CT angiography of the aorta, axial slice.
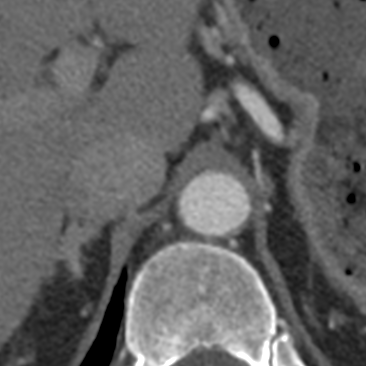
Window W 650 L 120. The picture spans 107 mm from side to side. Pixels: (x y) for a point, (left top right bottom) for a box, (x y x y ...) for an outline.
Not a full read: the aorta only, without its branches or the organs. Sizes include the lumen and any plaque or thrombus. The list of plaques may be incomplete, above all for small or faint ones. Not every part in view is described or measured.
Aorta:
Aorta outline (206 174 230 176 246 195 246 216 222 235 192 228 180 211 187 186): no aneurysm, dissection or stenosis, measuring 20 by 18 mm.
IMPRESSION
No aneurysm, dissection or stenosis here.